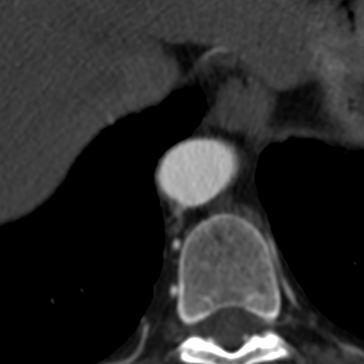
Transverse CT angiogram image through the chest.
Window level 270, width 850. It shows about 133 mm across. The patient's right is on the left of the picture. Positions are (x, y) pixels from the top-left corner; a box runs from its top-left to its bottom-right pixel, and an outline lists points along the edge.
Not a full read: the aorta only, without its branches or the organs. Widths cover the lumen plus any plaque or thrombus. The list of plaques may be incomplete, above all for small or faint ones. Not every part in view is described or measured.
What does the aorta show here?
Descending thoracic aorta (160, 140)-(232, 204): not aneurysmal, dissected or narrowed, 28 x 22 mm.